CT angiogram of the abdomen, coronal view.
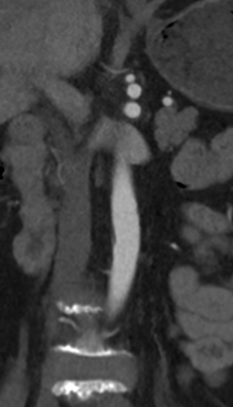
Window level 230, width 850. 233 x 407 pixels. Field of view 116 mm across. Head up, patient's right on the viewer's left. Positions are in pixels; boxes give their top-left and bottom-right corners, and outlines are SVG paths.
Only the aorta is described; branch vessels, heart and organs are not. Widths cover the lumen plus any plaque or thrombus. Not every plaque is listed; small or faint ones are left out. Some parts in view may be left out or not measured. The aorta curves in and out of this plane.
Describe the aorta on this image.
Abdominal aorta x1=110 y1=163 x2=138 y2=306: not aneurysmal, dissected or narrowed, greatest width here about 13 mm.